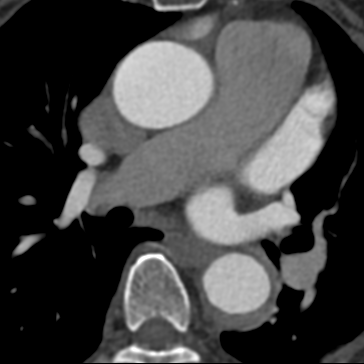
Axial CT angiogram image of the chest.
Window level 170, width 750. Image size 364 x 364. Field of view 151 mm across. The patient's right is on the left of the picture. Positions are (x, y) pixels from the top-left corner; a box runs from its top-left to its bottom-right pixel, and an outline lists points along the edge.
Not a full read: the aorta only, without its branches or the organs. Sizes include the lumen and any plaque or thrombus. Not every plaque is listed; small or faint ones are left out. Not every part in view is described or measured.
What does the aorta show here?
[{"segment": "ascending aorta", "location": "outline (149, 42) (172, 42) (191, 48) (205, 60) (213, 76) (213, 90) (205, 104) (190, 118) (164, 128) (145, 128) (132, 123) (120, 113) (114, 100) (114, 79) (118, 66) (138, 46)", "finding": "borderline in width, below aneurysm size; no dissection or stenosis", "size": "about 36 mm wide, cut at a slant"},
{"segment": "descending thoracic aorta", "location": "outline (225, 254) (244, 254) (253, 258) (266, 272) (271, 292) (271, 301) (261, 318) (234, 328) (214, 323) (207, 316) (202, 304) (204, 274) (214, 261)", "finding": "no aneurysm, dissection or stenosis", "size": "diameter about 30 mm", "lumen": "outline (225, 254) (250, 256) (266, 272) (269, 292) (264, 302) (254, 310) (228, 313) (209, 300) (204, 289) (204, 274) (214, 261), near 330 HU", "non-calcified plaque or thrombus": "outline (204, 293) (214, 306) (228, 314) (254, 311) (269, 296) (271, 301) (261, 318) (252, 323) (226, 328) (214, 323) (207, 316) (202, 304), on the posterior side, near 70 HU"}]